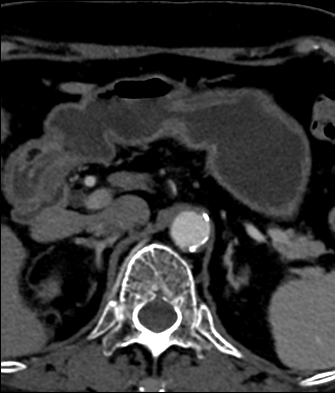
CT angiogram of the aorta, axial slice.
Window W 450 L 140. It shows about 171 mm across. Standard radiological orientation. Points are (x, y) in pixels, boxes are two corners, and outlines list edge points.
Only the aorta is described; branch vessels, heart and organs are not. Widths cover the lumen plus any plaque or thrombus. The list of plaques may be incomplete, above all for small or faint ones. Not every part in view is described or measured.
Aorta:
Aorta (169, 210)-(210, 251): no aneurysm, dissection or stenosis, 22 x 20 mm. Lumen: outline (182, 211) (200, 213) (210, 228) (198, 244) (185, 248) (174, 241) (170, 233) (174, 218). Wall calcification: (192, 249), on the left posterior side; (206, 217), on the left anterior side.
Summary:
No aneurysm, dissection or stenosis here. Atherosclerosis, with aortic wall calcification.